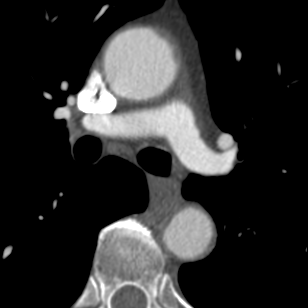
CT angiography of the chest, axial slice.
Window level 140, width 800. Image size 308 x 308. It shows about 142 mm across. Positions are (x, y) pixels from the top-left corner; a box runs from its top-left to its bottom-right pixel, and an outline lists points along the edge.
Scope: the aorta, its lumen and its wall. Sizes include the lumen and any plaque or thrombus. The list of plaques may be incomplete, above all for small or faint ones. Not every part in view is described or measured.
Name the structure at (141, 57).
Contrast-filled lumen of the ascending aorta.
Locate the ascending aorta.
(104, 19)-(183, 98).
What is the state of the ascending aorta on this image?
Borderline calibre; not dissected or narrowed.
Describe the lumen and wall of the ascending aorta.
Contrast-filled lumen: near 340 HU. Non-calcified wall material: outline (151, 19) (157, 19) (170, 26) (179, 38) (183, 54) (183, 71) (179, 76) (176, 76) (177, 64) (173, 49) (168, 42) (151, 28) (144, 27) (144, 23), along the left anterior wall.
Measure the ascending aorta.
About 37 mm across.
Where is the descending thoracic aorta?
(164, 208)-(211, 257).
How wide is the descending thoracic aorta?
23 x 21 mm.
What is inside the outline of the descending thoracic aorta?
Contrast-filled lumen: about 290 HU.
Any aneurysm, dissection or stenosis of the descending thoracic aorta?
Not aneurysmal, dissected or narrowed.